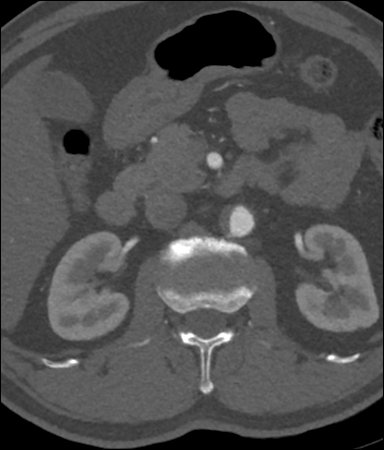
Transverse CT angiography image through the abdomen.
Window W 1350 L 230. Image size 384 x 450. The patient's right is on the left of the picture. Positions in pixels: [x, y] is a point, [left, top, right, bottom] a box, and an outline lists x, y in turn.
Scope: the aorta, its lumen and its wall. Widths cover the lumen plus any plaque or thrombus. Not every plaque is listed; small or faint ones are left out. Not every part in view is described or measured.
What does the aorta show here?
Abdominal aorta: [219, 204, 254, 236]
- finding: dissected, with a true and a false lumen
- true lumen: outline [238, 206, 242, 206, 252, 216, 254, 224, 245, 234, 231, 236, 230, 216], on the left side, about 510 HU
- false lumen: [224, 219], on the right side, about 50 HU